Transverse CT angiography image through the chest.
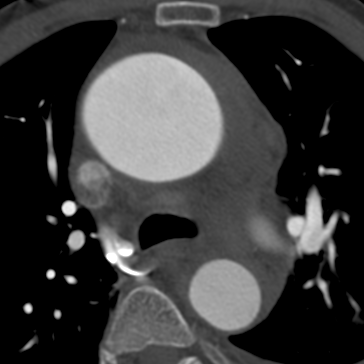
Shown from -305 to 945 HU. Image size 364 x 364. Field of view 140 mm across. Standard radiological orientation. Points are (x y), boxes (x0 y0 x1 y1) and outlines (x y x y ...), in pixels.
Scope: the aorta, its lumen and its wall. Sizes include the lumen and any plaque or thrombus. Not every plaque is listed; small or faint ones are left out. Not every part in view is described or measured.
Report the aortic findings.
Ascending aorta (81 52 225 181): aneurysmal dilatation, diameter about 53 mm. Lumen: about 590 HU.
Descending thoracic aorta (187 257 261 331): no aneurysm, dissection or stenosis, measuring 30 by 27 mm. Lumen: near 480 HU.